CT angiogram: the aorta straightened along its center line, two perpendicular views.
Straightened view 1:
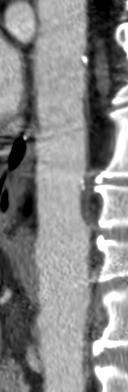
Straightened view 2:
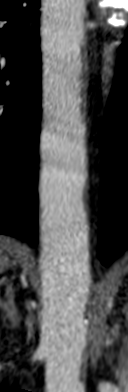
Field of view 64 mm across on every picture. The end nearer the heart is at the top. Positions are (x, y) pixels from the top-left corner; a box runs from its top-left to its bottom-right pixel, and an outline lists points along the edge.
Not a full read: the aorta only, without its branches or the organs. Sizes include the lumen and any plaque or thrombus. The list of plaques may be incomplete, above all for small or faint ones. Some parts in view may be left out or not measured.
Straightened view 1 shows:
Aorta from the descending thoracic part to the abdominal part: (34, 0)-(92, 391)
- finding: no aneurysm, dissection or stenosis
- size: greatest width here about 26 mm
- non-calcified wall material: (83, 101); (83, 206); (84, 368)
- calcified plaque: (84, 60)
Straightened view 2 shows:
Aorta from the descending thoracic part to the abdominal part: (39, 0)-(91, 391)
- finding: no aneurysm, dissection or stenosis
- size: greatest width here about 24 mm
- non-calcified wall material: (82, 105); (85, 196)
IMPRESSION
No aneurysm, dissection or stenosis here. Atherosclerosis, with calcified and non-calcified wall material.